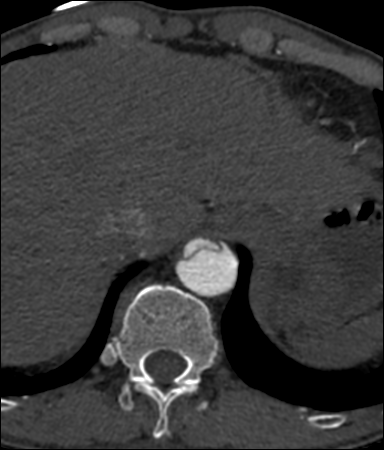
CT angiogram of the aorta, axial slice.
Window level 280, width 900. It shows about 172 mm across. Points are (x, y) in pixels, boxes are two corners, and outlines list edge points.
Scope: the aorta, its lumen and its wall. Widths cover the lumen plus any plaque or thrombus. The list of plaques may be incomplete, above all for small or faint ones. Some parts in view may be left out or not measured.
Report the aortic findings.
[{"segment": "aorta", "location": "(177, 239)-(236, 294)", "finding": "dissected, with a true and a false lumen", "size": "27 x 25 mm", "true lumen": "outline (195, 239) (209, 240) (218, 246) (218, 251) (201, 248) (191, 255) (185, 255) (185, 246), on the anterior side, near 410 HU", "false lumen": "outline (201, 249) (206, 249) (207, 252) (222, 252) (228, 249) (231, 254) (230, 266) (236, 267) (236, 276) (226, 291) (199, 294) (186, 287) (180, 279) (177, 264) (183, 260) (192, 260), about 490 HU"}]